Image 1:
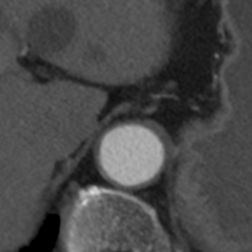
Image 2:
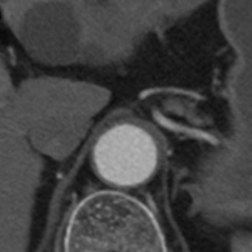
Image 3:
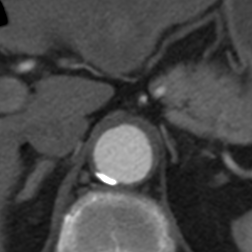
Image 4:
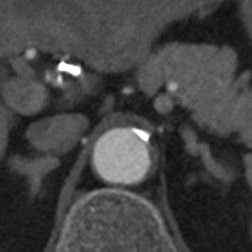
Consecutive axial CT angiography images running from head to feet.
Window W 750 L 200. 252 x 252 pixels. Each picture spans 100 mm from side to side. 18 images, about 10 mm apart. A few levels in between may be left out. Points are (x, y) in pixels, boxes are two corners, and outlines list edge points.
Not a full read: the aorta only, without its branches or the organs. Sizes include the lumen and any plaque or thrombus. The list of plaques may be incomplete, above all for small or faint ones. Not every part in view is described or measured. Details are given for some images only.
Image 3. Aorta (96, 127)-(149, 185): not aneurysmal, dissected or narrowed, measuring 24 by 21 mm. Calcified plaque: (105, 179), on the right posterior side.
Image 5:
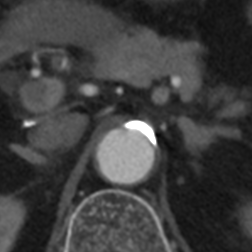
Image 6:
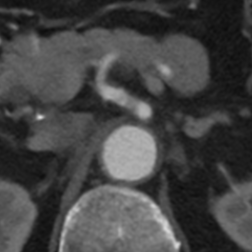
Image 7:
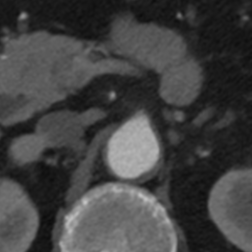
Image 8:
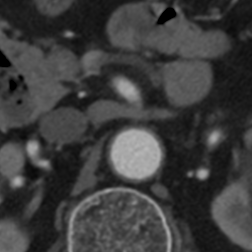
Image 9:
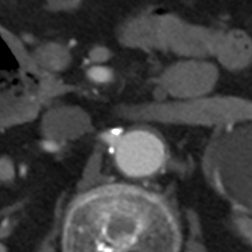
Image 5. Abdominal aorta (100, 120)-(155, 182): no aneurysm, dissection or stenosis, about 20 mm wide, cut at a slant. Calcified plaque: (143, 126), on the left anterior side.
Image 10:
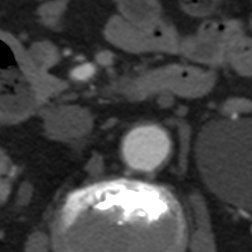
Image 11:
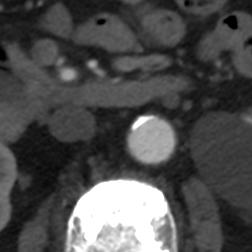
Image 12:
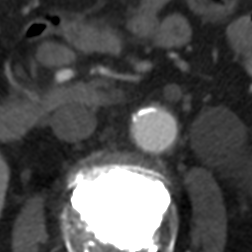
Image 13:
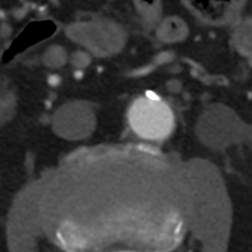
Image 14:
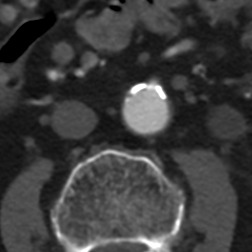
Image 11. Abdominal aorta (130, 115)-(171, 161): single lumen, without aneurysm or stenosis, 19 x 17 mm. Calcified plaque: (141, 120), on the right anterior side.
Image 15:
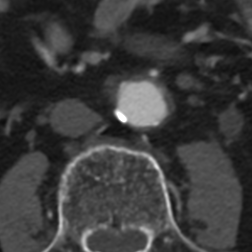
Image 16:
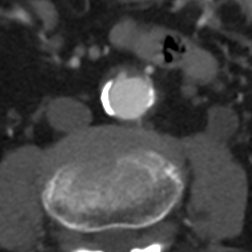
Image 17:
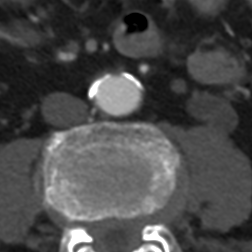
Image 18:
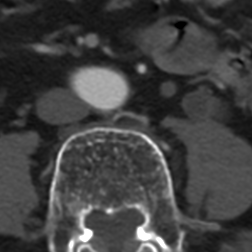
Image 15. Abdominal aorta (108, 73)-(163, 124): not aneurysmal, dissected or narrowed, 24 x 20 mm. Patent lumen: (144, 102), along the left posterior wall. Non-calcified wall material: (115, 91), on the right side; (130, 78), on the anterior side. Calcified plaque: (122, 118), on the right posterior side.
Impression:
No aneurysm, dissection or stenosis on these images. Atherosclerosis, with calcified and non-calcified wall material.